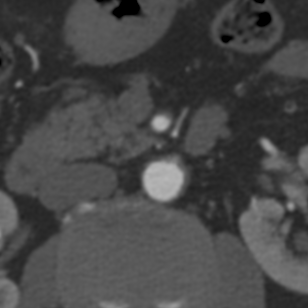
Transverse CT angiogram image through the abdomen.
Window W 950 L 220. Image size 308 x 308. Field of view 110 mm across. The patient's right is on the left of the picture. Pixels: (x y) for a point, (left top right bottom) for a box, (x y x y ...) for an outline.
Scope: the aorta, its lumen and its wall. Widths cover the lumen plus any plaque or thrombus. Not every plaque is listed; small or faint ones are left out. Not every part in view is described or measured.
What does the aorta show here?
Abdominal aorta (143 160 183 200): no aneurysm, dissection or stenosis, measuring 15 by 14 mm. Patent lumen: near 400 HU.